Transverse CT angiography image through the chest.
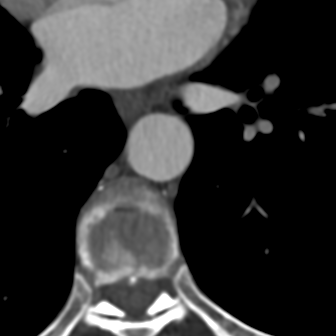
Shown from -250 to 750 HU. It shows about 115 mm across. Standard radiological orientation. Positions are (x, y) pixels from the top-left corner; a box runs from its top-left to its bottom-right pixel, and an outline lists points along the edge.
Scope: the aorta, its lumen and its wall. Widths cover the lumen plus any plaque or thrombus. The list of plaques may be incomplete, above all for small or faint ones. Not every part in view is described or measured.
Aorta:
Descending thoracic aorta (129, 114)-(191, 179): single lumen, without aneurysm or stenosis, about 22 mm across.
IMPRESSION
No aneurysm, dissection or stenosis here.